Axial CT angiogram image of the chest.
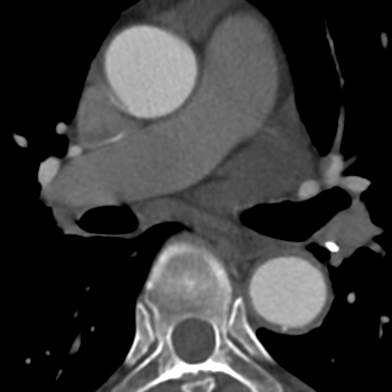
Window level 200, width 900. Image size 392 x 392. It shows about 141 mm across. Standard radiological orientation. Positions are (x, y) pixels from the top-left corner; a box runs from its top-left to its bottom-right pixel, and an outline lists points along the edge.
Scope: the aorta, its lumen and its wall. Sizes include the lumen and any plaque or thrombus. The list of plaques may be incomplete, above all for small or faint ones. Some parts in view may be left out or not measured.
Findings:
Proximal ascending aorta (105, 25)-(197, 117): no aneurysm, dissection or stenosis, diameter about 33 mm. Contrast-filled lumen: near 370 HU.
Descending thoracic aorta (248, 256)-(325, 327): no aneurysm, dissection or stenosis, 28 x 26 mm.
IMPRESSION
No aneurysm, dissection or stenosis here.